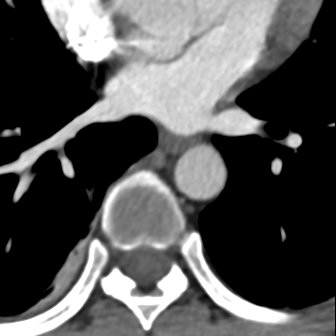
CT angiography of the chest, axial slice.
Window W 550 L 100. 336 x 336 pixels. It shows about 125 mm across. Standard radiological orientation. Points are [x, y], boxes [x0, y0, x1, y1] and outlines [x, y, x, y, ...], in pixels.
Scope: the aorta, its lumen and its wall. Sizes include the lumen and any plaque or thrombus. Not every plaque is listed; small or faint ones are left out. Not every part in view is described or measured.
Aorta:
Descending aorta [176, 145, 223, 198]: normal, diameter about 19 mm.
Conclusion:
Normal aorta here.